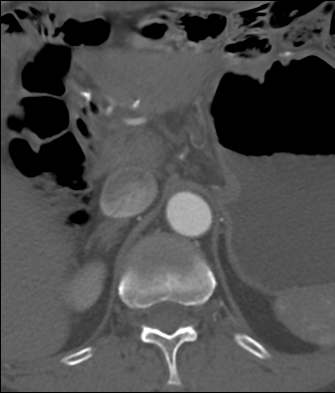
Transverse CT angiogram image through the aorta.
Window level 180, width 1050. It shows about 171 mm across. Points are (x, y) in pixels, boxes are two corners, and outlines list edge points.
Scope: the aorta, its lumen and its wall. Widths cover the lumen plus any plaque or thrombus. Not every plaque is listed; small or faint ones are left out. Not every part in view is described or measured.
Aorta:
Aorta outline (181, 193) (194, 195) (201, 199) (209, 209) (210, 222) (197, 235) (186, 235) (177, 231) (169, 220) (169, 202): unremarkable, 24 x 20 mm. Contrast-filled lumen: about 370 HU.
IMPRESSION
Normal aorta here.